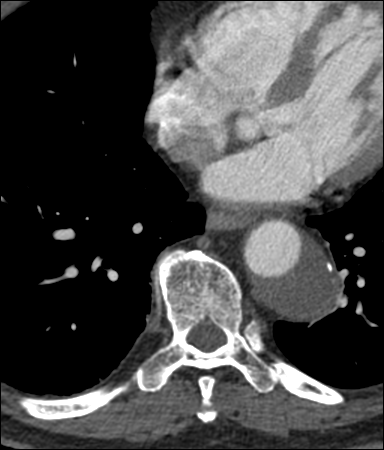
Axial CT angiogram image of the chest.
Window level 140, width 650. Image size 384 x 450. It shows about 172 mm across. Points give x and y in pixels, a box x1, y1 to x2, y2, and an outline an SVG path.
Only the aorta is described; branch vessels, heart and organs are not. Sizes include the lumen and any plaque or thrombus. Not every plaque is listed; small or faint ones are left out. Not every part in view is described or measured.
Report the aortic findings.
Descending aorta: x1=243 y1=219 x2=338 y2=320
- finding: dissected segment
- size: 51 x 36 mm
- true lumen: outline M272 219L287 222L294 228L299 236L300 251L297 262L286 273L262 276L251 270L246 263L245 246L252 230Z, on the right anterior side
- non-calcified wall material: (x=305, y=292), along the left posterior wall, near 40 HU